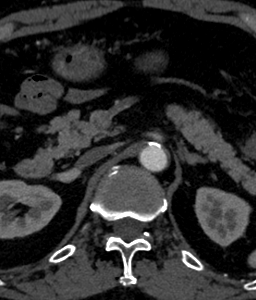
Transverse CT angiography image through the aorta.
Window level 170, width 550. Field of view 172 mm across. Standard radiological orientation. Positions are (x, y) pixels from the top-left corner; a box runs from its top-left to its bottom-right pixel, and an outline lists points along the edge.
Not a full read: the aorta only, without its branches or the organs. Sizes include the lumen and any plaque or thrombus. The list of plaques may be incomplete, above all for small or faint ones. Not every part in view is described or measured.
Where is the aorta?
(141, 145)-(170, 173).
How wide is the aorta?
20 x 19 mm.
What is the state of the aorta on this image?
Single lumen, without aneurysm or stenosis.
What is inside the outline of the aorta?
Patent lumen: outline (152, 145) (160, 148) (165, 155) (165, 163) (160, 169) (154, 170) (147, 168) (141, 161) (141, 153). Non-calcified plaque or thrombus: (168, 155), along the left wall, near 60 HU.